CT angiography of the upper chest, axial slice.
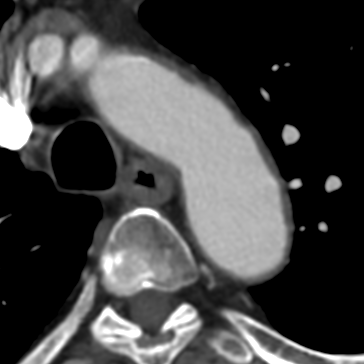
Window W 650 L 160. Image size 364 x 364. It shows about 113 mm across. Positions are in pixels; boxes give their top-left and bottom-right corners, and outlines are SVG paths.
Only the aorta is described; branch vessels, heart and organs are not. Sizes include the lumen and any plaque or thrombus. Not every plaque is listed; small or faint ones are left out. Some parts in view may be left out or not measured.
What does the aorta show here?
Aortic arch outline M79 38L97 43L98 59L124 51L146 55L184 85L219 103L250 136L278 188L284 245L271 267L238 274L205 249L190 219L182 170L165 155L139 145L106 116L91 88L96 67L72 63Z: no aneurysm, dissection or stenosis, cut lengthwise, about 28 mm wide.